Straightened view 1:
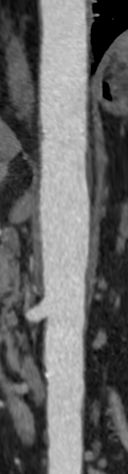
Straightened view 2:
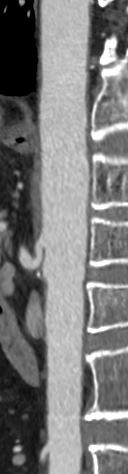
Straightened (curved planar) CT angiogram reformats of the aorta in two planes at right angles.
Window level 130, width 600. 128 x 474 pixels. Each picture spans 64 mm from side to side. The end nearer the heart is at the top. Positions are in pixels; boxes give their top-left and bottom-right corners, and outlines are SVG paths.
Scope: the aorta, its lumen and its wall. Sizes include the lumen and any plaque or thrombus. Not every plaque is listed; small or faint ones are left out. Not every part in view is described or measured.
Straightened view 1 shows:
Aorta from the descending thoracic part to the abdominal part outline M42 0H88L83 93V169L88 231L80 337V473H49V381L45 375V339L49 322L45 314L40 207L42 142L45 137L41 115Z: single lumen, without aneurysm or stenosis, up to about 24 mm wide on this picture.
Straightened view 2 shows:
Aorta from the descending thoracic part to the abdominal part outline M42 0H88L87 12L90 14L87 22L91 38L85 50L83 99L88 180L84 211V271L80 287L78 431L81 450L78 473H50L47 445L50 439L46 324L49 284L44 266L46 250L41 238L44 213Z: no aneurysm, dissection or stenosis, up to about 23 mm wide on this picture.
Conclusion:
No aneurysm, dissection or stenosis here.